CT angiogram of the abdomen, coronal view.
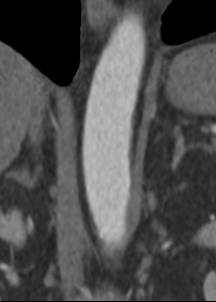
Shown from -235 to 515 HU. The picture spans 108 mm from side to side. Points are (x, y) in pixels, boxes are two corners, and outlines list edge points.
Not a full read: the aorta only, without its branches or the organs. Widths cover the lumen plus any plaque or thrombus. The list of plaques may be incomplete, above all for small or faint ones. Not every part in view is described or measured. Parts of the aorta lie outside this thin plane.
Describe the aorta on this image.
Aorta from the descending thoracic part to the abdominal part (83, 18)-(142, 242): no aneurysm, dissection or stenosis, up to about 22 mm wide on this picture.